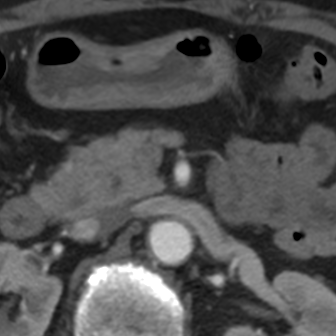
Axial CT angiography image of the abdomen.
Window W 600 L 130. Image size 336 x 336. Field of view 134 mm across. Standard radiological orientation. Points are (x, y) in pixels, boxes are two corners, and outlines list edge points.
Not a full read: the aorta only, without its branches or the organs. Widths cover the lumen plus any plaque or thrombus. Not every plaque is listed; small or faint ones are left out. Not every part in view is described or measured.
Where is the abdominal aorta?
(145, 221)-(190, 262).
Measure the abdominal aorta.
About 18 mm across.
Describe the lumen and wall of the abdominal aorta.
Patent lumen: near 280 HU.
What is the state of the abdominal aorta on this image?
Not aneurysmal, dissected or narrowed.